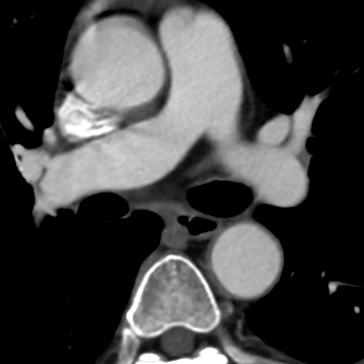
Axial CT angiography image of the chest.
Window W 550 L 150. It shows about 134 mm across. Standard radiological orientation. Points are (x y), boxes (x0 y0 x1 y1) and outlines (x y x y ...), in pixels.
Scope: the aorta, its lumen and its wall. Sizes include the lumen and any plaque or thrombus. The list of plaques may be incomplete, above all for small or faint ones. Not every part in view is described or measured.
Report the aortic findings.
Ascending aorta outline (107 20 120 20 156 47 162 60 162 84 148 101 129 108 102 108 86 101 76 91 72 62 81 37 92 24): not aneurysmal, dissected or narrowed, measuring 34 by 32 mm.
Descending aorta outline (237 225 254 225 274 243 278 251 278 271 255 295 224 296 206 274 205 256 215 235 220 230): not aneurysmal, dissected or narrowed, 28 x 27 mm. Non-calcified plaque or thrombus: (210 269), along the right posterior wall, about 60 HU.